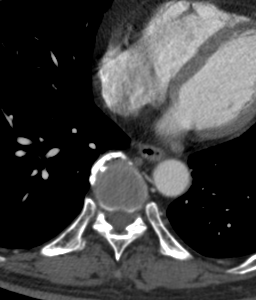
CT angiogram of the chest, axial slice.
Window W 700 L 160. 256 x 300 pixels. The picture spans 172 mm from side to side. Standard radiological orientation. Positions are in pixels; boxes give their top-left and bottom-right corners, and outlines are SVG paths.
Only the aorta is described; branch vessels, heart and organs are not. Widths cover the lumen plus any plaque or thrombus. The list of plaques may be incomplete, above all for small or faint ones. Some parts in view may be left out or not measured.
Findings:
Descending aorta x1=155 y1=161 x2=187 y2=194: single lumen, without aneurysm or stenosis, 23 x 22 mm.
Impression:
No aneurysm, dissection or stenosis here.